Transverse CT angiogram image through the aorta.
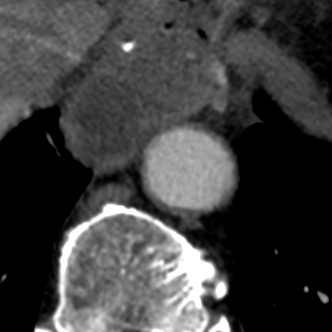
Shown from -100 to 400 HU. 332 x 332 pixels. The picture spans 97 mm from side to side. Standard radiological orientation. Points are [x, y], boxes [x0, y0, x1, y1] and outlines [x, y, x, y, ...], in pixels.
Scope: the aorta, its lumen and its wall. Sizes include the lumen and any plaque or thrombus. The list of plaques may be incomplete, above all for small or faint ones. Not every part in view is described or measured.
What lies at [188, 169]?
Contrast-filled lumen of the aorta.
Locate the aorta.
[145, 128, 232, 212].
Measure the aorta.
Measuring 26 by 25 mm.
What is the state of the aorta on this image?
No aneurysm, dissection or stenosis.
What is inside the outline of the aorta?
Contrast-filled lumen: near 220 HU.